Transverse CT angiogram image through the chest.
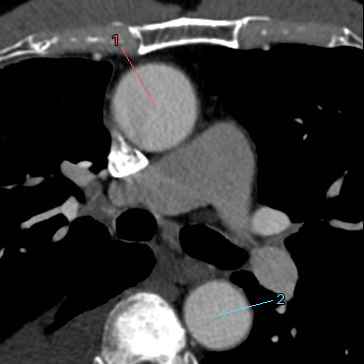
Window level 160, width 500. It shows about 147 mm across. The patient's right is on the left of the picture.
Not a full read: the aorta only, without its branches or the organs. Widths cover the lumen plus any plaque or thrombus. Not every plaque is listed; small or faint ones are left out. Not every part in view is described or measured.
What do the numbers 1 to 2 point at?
1. Contrast-filled lumen of the ascending aorta.
2. Contrast-filled lumen of the descending aorta.
No aneurysm, dissection or stenosis here.